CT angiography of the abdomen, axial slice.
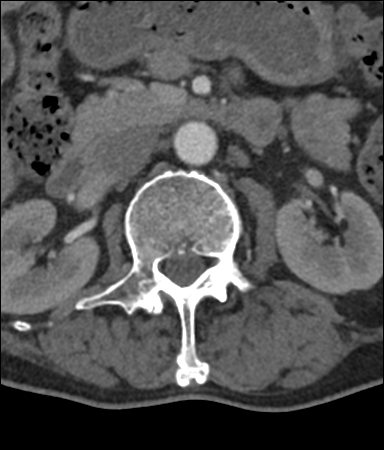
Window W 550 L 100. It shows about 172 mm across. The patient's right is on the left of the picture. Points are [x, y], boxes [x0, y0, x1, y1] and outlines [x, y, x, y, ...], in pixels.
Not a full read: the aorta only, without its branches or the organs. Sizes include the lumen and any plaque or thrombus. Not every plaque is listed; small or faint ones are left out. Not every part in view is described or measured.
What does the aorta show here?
Abdominal aorta: outline [189, 123, 206, 126, 213, 135, 212, 153, 202, 162, 188, 161, 177, 149, 177, 134]
- finding: not aneurysmal, dissected or narrowed
- size: 18 x 17 mm